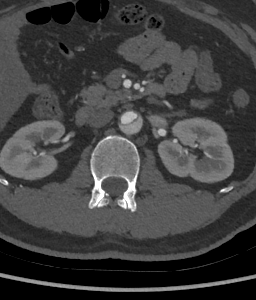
Axial CT angiography image of the abdomen.
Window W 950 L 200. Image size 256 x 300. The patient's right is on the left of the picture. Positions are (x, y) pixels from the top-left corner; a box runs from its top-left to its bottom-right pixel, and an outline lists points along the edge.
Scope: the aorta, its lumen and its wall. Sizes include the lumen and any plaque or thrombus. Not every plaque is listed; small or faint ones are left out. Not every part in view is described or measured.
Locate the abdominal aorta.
Outline (126, 112) (133, 112) (141, 119) (141, 124) (137, 131) (125, 132) (121, 129) (121, 117).
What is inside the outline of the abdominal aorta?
True lumen: outline (126, 112) (133, 112) (136, 114) (136, 117) (129, 123) (121, 123) (121, 117), along the right anterior wall. False lumen: outline (139, 118) (141, 120) (138, 121) (141, 124) (137, 131) (125, 132) (121, 129) (120, 126) (132, 124), along the posterior wall, near 270 HU.
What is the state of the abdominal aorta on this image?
Dissection.